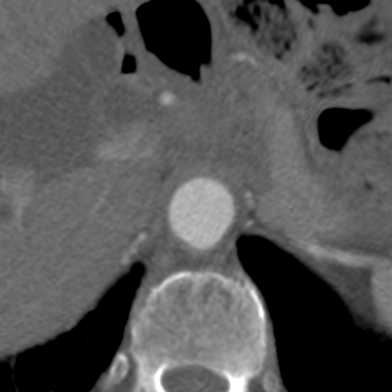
Axial CT angiography image of the aorta.
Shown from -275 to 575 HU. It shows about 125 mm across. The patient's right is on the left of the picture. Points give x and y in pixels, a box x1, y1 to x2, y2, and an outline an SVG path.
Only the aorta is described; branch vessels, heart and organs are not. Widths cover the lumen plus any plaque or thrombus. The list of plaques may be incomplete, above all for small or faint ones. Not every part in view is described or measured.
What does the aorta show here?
Aorta x1=169 y1=179 x2=231 y2=247: no aneurysm, dissection or stenosis, measuring 22 by 20 mm. Lumen: near 310 HU.